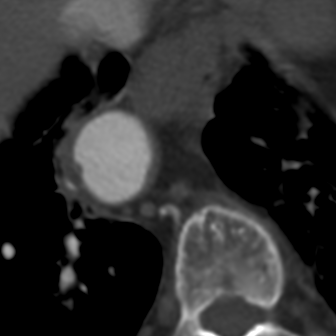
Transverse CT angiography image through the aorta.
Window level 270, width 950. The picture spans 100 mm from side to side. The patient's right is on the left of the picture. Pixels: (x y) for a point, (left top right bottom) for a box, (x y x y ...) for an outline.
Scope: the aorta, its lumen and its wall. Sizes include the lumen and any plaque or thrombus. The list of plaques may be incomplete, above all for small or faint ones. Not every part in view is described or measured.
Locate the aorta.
(70 111 161 202).
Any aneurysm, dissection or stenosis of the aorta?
Single lumen, without aneurysm or stenosis.
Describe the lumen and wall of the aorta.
Contrast-filled lumen: near 370 HU. Non-calcified plaque or thrombus: outline (151 130 161 145 161 170 149 187 146 184 153 164 148 133), on the left side, about 30 HU.
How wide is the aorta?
Diameter about 27 mm.